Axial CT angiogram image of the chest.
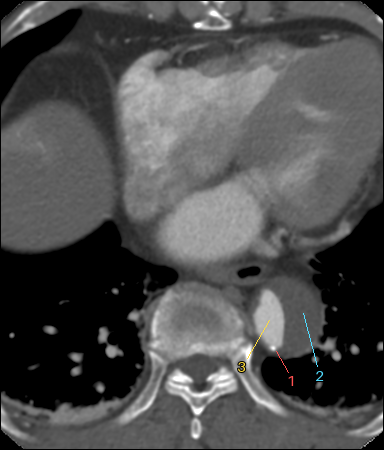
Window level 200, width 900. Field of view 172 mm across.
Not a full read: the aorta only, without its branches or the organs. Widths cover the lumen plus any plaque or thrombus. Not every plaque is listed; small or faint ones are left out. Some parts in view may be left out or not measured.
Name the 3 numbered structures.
1. Wall calcification in the descending thoracic aorta.
2. Wall thickening in the descending thoracic aorta.
3. Patent lumen of the descending thoracic aorta.
Non-enhancing wall thickening of the descending thoracic aorta. Aortic wall calcification.